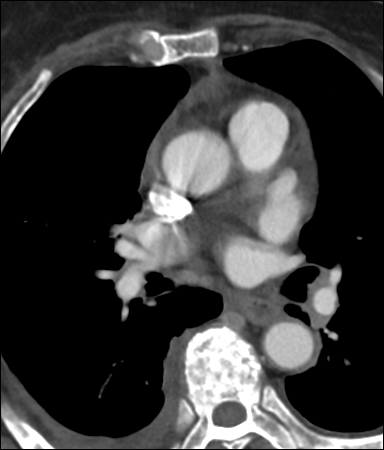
Transverse CT angiography image through the chest.
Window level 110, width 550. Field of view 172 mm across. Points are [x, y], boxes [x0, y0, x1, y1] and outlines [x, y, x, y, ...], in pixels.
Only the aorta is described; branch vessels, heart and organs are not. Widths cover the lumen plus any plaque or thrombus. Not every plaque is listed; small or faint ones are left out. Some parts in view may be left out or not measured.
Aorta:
Proximal ascending aorta [164, 134, 228, 191]: no aneurysm, dissection or stenosis, measuring 29 by 26 mm.
Descending thoracic aorta [266, 324, 320, 371]: not aneurysmal, dissected or narrowed, 26 x 21 mm. Contrast-filled lumen: outline [279, 324, 296, 324, 308, 333, 311, 339, 311, 353, 303, 362, 295, 366, 281, 365, 269, 355, 266, 337, 270, 330], near 240 HU. Non-calcified plaque or thrombus: outline [308, 329, 320, 333, 320, 350, 315, 361, 307, 369, 294, 371, 294, 368, 312, 353, 312, 339], along the left wall, about 60 HU.
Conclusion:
No aneurysm, dissection or stenosis here. Atherosclerosis, with non-calcified plaque or thrombus.